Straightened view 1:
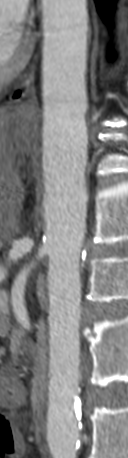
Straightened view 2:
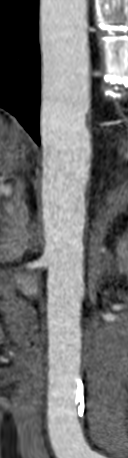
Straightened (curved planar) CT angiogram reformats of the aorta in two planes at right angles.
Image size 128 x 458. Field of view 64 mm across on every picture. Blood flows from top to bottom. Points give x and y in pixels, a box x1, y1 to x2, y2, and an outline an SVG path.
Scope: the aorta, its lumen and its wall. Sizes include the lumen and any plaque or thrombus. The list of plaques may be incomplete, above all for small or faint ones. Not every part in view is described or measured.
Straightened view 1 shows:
[{"segment": "aorta from the descending thoracic part to the abdominal part", "location": "outline M43 0H85L86 201L80 246L87 251L86 261L77 270L81 415L74 457H54L47 434L50 256L45 237L44 138L39 127L40 108L45 106Z", "finding": "no aneurysm, dissection or stenosis", "size": "greatest width here about 22 mm", "calcified plaque": "(x=78, y=413); (x=78, y=444); (x=84, y=254)"}]
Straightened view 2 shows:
[{"segment": "aorta from the descending thoracic part to the abdominal part", "location": "outline M42 0L85 1L89 165L82 191L84 219L80 238L82 291L78 315V374L83 408L77 422L88 448L77 457H58L50 437L48 414L51 366L48 357L49 264L42 197L44 146L41 119L45 76Z", "finding": "no aneurysm, dissection or stenosis", "size": "up to about 23 mm wide on this picture", "calcified plaque": "(x=80, y=395)"}]
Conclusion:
No aneurysm, dissection or stenosis here. Atherosclerosis, with calcified plaque.